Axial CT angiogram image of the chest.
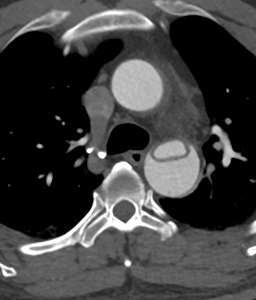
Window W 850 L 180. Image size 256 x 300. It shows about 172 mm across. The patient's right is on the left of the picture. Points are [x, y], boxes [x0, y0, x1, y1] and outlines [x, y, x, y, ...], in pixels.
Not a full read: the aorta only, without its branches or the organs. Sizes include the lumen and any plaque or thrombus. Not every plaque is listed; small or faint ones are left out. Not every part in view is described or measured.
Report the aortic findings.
Ascending aorta [112, 60, 161, 110]: no aneurysm, dissection or stenosis, about 34 mm across.
Descending thoracic aorta [145, 141, 198, 195]: dissection, measuring 38 by 36 mm. True lumen: [171, 149], along the anterior wall, near 360 HU. False lumen: [172, 178], about 350 HU.
The ascending aorta is spared here and on the rest of the scan: Stanford type B.